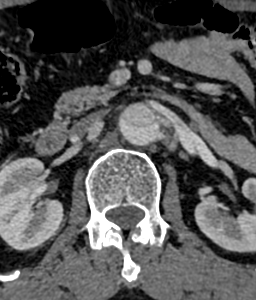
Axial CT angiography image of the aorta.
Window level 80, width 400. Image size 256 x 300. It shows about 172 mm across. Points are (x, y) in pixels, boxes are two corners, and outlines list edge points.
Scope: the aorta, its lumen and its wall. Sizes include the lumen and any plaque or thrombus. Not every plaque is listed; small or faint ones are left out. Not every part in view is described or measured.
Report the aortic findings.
Aorta: (120, 104)-(158, 144)
- finding: dissection
- size: 28 x 25 mm
- true lumen: outline (135, 104) (141, 104) (149, 109) (155, 117) (153, 122) (135, 124) (128, 121) (122, 114) (127, 108), on the anterior side
- false lumen: (139, 135), along the posterior wall, near 160 HU